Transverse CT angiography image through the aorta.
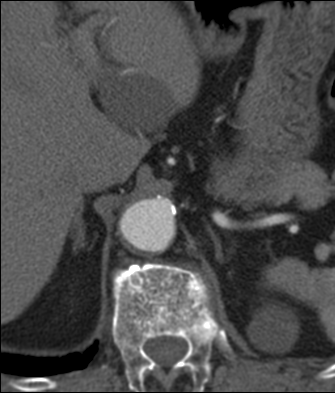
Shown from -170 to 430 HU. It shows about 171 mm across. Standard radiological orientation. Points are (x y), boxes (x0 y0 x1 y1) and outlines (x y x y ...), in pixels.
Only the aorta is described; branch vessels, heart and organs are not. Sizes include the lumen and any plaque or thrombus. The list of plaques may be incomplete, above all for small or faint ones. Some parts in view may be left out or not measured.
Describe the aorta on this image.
Aorta (119 198 176 254): mild dilatation, diameter about 30 mm. Contrast-filled lumen: near 240 HU. Non-calcified wall material: outline (120 231 131 244 139 249 151 250 153 253 139 254 128 249 119 235), on the right posterior side, near 40 HU. Calcified plaque: (173 210), on the left anterior side.